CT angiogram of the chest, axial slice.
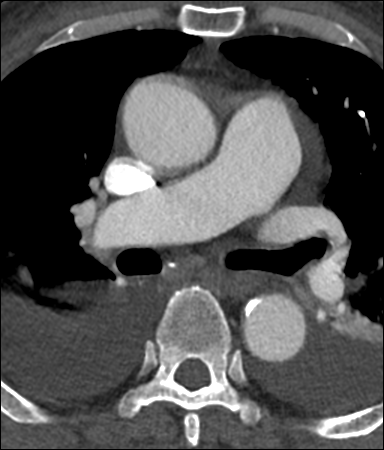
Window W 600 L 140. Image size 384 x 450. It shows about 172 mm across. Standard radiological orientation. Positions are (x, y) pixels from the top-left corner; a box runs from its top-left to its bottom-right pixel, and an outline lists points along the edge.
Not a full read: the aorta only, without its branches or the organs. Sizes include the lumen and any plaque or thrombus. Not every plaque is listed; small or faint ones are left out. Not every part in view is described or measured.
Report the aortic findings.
Ascending aorta (123, 78)-(215, 173): mild dilatation, diameter about 42 mm. Contrast-filled lumen: about 250 HU.
Descending aorta (239, 294)-(305, 360): no aneurysm, dissection or stenosis, about 30 mm across. Wall calcification: (250, 306), along the right anterior wall.